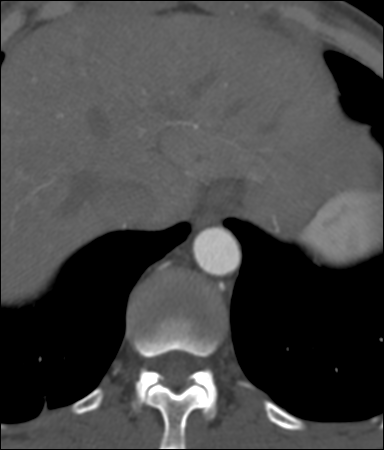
Transverse CT angiography image through the aorta.
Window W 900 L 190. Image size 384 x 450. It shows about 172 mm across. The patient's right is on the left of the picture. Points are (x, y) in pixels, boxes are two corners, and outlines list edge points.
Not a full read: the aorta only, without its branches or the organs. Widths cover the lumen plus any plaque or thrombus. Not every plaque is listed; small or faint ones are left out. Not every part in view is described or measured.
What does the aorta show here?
Aorta: outline (210, 228) (221, 228) (234, 240) (239, 260) (232, 270) (211, 273) (205, 270) (195, 257) (195, 240) (203, 231)
- finding: no aneurysm, dissection or stenosis
- size: measuring 22 by 19 mm
- lumen: about 380 HU